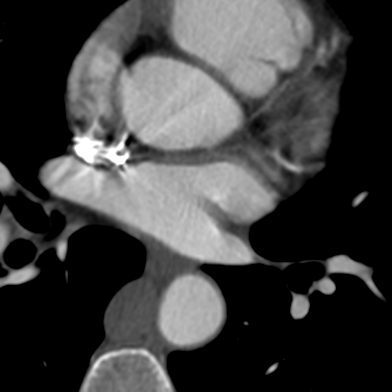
Axial CT angiogram image of the chest.
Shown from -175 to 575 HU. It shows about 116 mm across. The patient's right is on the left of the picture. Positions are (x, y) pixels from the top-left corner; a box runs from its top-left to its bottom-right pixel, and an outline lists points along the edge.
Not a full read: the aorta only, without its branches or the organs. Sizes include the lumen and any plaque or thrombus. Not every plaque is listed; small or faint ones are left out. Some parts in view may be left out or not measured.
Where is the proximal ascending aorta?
Outline (151, 61) (172, 61) (203, 74) (231, 100) (235, 125) (214, 139) (191, 146) (165, 148) (160, 143) (144, 141) (128, 125) (123, 113) (123, 84).
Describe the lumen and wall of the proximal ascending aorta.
Contrast-filled lumen: near 350 HU.
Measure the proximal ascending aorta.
Short axis about 25 mm (oblique cut).
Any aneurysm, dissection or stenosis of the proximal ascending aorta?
Normal.
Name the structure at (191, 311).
Contrast-filled lumen of the descending thoracic aorta.
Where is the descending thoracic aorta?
Outline (181, 277) (200, 277) (215, 292) (222, 308) (219, 324) (206, 337) (187, 344) (176, 344) (162, 330) (162, 305) (168, 290).
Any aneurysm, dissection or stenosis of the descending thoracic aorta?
Normal.
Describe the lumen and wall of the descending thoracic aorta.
Contrast-filled lumen: about 340 HU.
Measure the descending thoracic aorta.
Measuring 21 by 18 mm.